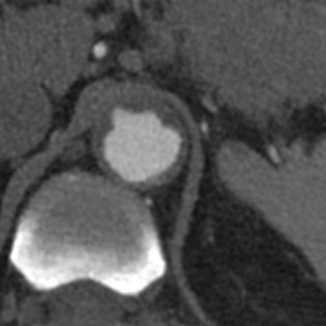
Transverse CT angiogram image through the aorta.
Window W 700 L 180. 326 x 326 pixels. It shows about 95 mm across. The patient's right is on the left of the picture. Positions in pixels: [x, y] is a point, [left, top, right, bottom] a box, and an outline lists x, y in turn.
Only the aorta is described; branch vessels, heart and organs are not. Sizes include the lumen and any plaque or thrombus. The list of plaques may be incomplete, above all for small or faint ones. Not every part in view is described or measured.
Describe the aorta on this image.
Aorta [99, 104, 179, 183]: non-enhancing wall thickening beside the lumen, 24 x 23 mm. Contrast-filled lumen: [139, 147], taking 75% of the vessel's area, about 290 HU. Wall thickening: [108, 127], on the right side; outline [129, 104, 159, 108, 174, 128, 162, 126, 153, 112, 125, 112, 123, 108], on the anterior side.